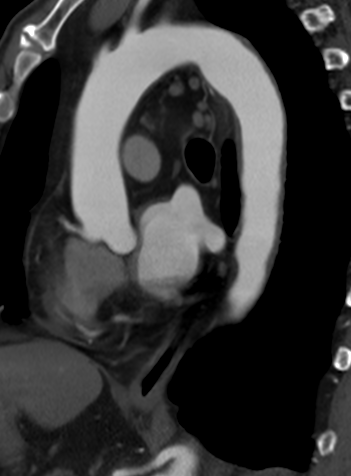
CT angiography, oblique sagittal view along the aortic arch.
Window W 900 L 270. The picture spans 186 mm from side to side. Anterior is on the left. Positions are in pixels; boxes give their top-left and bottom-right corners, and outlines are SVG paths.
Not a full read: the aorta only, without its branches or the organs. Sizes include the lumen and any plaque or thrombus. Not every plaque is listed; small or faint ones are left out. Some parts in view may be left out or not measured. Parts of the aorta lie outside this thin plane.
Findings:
Aorta from the ascending part to the descending thoracic part outline M164 25L233 37L259 62L280 106L271 246L253 296L238 307L232 291L239 278L230 276L246 220L242 125L231 101L197 62L167 67L126 116L116 144L123 192L72 189L79 106L100 54L118 49L132 30L143 35Z: not aneurysmal, dissected or narrowed, up to about 27 mm wide on this picture. Non-calcified plaque or thrombus: outline M237 259L240 263V272L238 277H232L233 262Z.
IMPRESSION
No aneurysm, dissection or stenosis here. Atherosclerosis, with non-calcified plaque or thrombus.